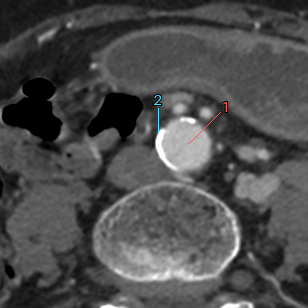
CT angiography of the abdomen, axial slice.
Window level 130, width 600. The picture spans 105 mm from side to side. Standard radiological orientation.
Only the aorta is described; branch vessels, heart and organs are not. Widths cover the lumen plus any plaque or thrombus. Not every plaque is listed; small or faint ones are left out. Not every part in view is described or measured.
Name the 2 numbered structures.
1. Lumen of the abdominal aorta.
2. Calcified plaque in the abdominal aorta.
No aneurysm, dissection or stenosis here. Atherosclerosis, with aortic wall calcification.